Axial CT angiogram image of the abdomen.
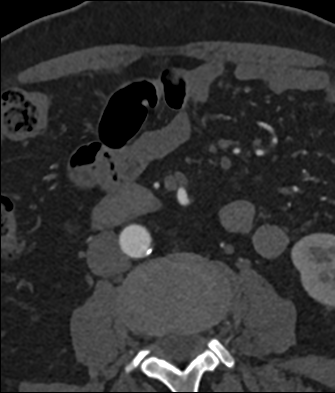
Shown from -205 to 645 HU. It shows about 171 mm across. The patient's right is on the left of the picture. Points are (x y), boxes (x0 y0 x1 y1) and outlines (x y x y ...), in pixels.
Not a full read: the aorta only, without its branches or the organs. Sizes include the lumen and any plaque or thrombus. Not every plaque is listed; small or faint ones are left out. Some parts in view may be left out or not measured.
Findings:
Abdominal aorta (121 225 151 256): not aneurysmal, dissected or narrowed, measuring 17 by 15 mm. Lumen: about 330 HU. Wall calcification: (149 251), along the left posterior wall.
IMPRESSION
No aneurysm, dissection or stenosis here. Atherosclerosis, with aortic wall calcification.